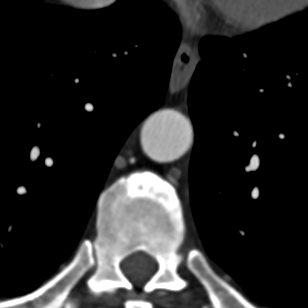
Transverse CT angiogram image through the chest.
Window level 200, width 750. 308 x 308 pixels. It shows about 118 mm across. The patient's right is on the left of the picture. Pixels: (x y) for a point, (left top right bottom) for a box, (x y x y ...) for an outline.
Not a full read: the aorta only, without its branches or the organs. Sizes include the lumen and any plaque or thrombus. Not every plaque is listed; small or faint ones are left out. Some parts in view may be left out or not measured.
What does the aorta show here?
Descending aorta (141 110 191 160): single lumen, without aneurysm or stenosis, measuring 20 by 19 mm. Patent lumen: about 330 HU.